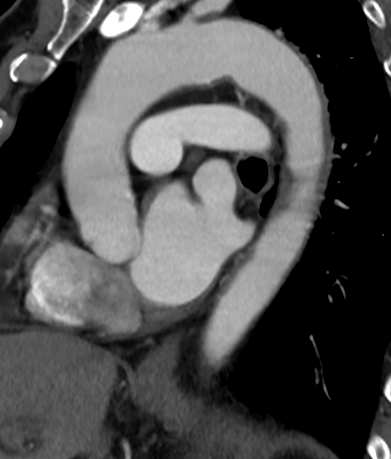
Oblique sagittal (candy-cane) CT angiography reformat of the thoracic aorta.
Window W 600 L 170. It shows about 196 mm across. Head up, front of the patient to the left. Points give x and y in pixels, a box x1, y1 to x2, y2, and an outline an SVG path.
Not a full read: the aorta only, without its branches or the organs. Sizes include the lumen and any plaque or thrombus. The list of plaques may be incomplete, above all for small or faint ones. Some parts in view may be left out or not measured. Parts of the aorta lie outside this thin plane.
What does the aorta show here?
Aorta from the ascending part to the descending thoracic part x1=66 y1=21 x2=335 y2=358: not aneurysmal, dissected or narrowed, greatest width here about 32 mm. Non-calcified plaque or thrombus: outline M286 161L292 170L303 178V181L295 194L292 207L277 219L273 217L272 209L278 199V182L281 178V169Z; outline M321 96L328 99L326 108L330 114L329 125L335 134L334 158L329 164L324 198L316 218L310 220L306 213V199L312 197L315 171L321 162V107L319 101Z.